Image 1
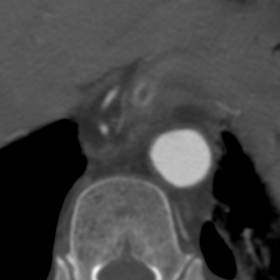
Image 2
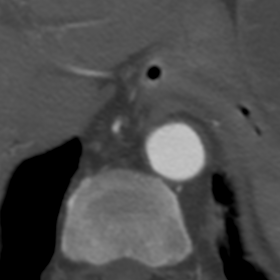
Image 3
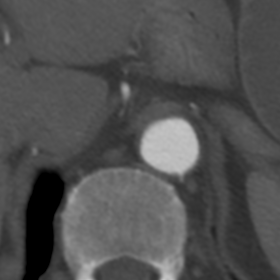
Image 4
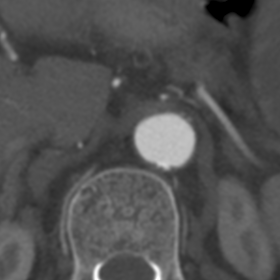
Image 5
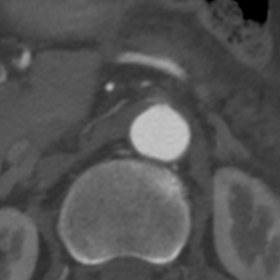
Consecutive axial CT angiogram images running from head to feet.
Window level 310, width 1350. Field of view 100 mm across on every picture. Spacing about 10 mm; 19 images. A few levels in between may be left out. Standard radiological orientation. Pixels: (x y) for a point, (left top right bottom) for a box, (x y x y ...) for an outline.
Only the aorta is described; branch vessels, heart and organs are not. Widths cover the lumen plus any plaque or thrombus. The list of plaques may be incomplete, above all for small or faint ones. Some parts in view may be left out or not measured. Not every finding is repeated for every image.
Image 5. Aorta outline (156 103 166 103 174 109 188 123 190 130 186 149 172 161 142 155 131 142 132 121): no aneurysm, dissection or stenosis, diameter about 21 mm.
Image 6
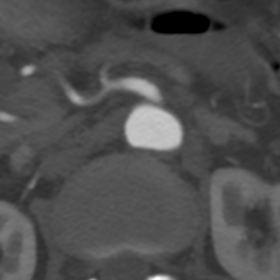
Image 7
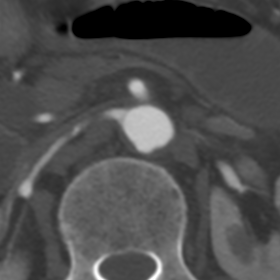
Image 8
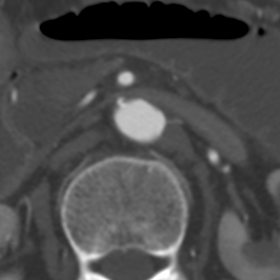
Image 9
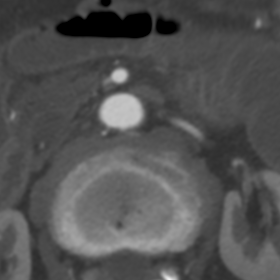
Image 9. Abdominal aorta outline (118 92 133 94 143 108 141 121 129 129 107 127 99 117 101 103): single lumen, without aneurysm or stenosis, measuring 16 by 14 mm.
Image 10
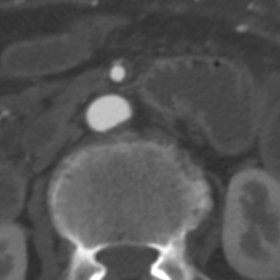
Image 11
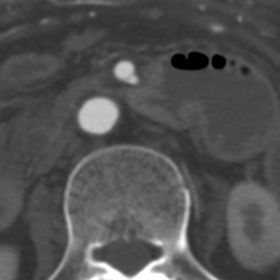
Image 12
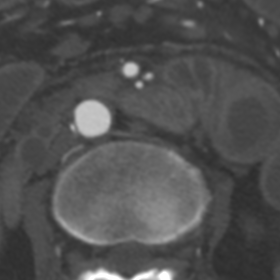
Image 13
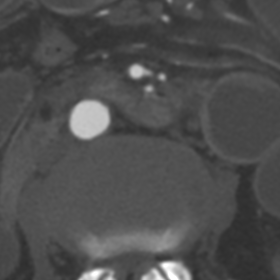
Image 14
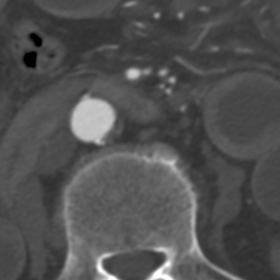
Image 10. Abdominal aorta outline (107 94 124 98 130 106 130 115 106 131 96 131 87 122 87 108): not aneurysmal, dissected or narrowed, about 12 mm wide, cut at a slant.
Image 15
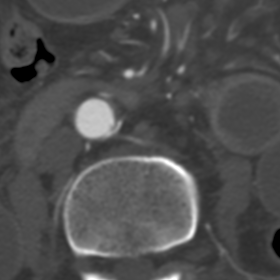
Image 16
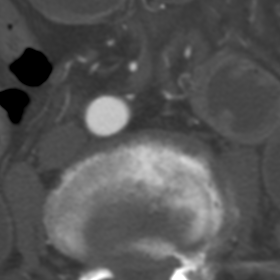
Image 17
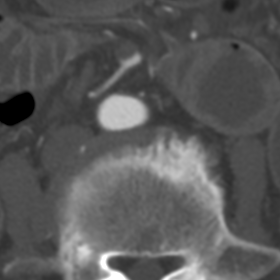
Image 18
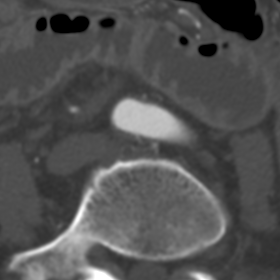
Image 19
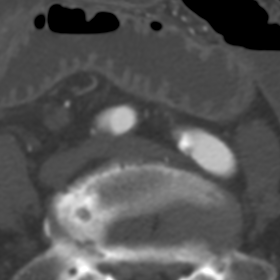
Image 18. Abdominal aorta outline (125 98 167 109 184 126 184 136 180 140 159 140 118 129 112 121 112 113): without aneurysm or stenosis, short axis about 12 mm, close to where it divides.
IMPRESSION
No aneurysm, dissection or stenosis on these images.